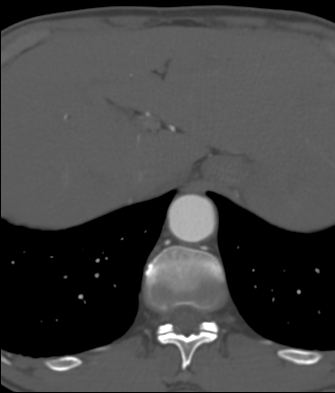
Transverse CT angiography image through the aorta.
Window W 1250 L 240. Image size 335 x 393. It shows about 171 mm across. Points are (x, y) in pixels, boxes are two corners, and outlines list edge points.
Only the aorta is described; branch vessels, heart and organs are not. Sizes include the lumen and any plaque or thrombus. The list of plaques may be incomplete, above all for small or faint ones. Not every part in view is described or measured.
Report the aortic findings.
[{"segment": "aorta", "location": "(169, 194)-(215, 241)", "finding": "not aneurysmal, dissected or narrowed", "size": "diameter about 25 mm"}]